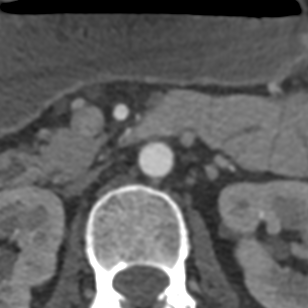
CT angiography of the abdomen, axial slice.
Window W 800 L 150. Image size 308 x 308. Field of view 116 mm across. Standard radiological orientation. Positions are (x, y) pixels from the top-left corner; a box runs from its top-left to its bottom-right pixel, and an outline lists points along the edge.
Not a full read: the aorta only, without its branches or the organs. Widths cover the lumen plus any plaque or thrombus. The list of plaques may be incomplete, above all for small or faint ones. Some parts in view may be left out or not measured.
Findings:
Abdominal aorta (141, 143)-(172, 176): normal, diameter about 12 mm. Lumen: near 350 HU.
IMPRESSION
Normal aorta here.